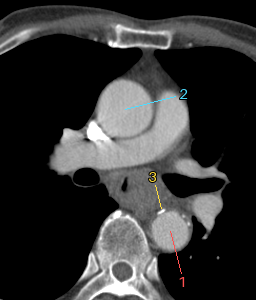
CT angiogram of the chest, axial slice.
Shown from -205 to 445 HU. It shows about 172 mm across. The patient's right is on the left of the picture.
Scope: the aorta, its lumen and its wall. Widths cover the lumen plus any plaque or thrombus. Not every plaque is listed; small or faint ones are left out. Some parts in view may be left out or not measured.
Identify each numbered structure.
1. Lumen of the descending aorta.
2. Lumen of the ascending aorta.
3. Wall calcification in the descending aorta.
Borderline calibre of the ascending aorta. Atherosclerosis, with calcified plaque and non-calcified plaque or thrombus.